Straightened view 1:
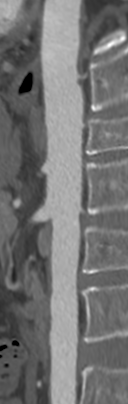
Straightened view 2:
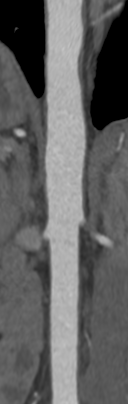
Straightened (curved planar) CT angiography reformats of the aorta in two planes at right angles.
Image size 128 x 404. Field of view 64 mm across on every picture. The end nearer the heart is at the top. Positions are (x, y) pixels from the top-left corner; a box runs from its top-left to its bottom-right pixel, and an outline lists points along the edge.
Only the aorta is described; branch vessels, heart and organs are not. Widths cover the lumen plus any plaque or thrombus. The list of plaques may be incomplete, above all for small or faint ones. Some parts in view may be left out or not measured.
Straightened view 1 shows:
[{"segment": "aorta from the descending thoracic part to the abdominal part", "location": "(42, 0)-(83, 403)", "finding": "no aneurysm, dissection or stenosis", "size": "up to about 19 mm wide on this picture", "non-calcified plaque or thrombus": "outline (77, 53) (80, 54) (82, 89) (76, 82)"}]
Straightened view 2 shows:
[{"segment": "aorta from the descending thoracic part to the abdominal part", "location": "(46, 0)-(84, 403)", "finding": "not aneurysmal, dissected or narrowed", "size": "up to about 18 mm wide on this picture", "non-calcified plaque or thrombus": "(79, 68)"}]
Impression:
No aneurysm, dissection or stenosis here. Atherosclerosis, with non-calcified plaque or thrombus.